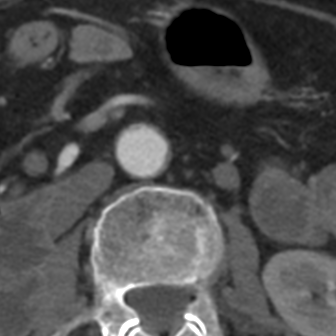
Axial CT angiography image of the abdomen.
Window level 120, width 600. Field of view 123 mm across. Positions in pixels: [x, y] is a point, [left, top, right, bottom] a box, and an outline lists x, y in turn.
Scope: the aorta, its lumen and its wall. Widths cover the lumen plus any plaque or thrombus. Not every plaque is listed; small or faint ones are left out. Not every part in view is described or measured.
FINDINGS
Abdominal aorta outline [139, 120, 157, 122, 172, 141, 172, 154, 167, 163, 154, 174, 146, 176, 129, 172, 116, 155, 120, 137]: no aneurysm, dissection or stenosis, 21 x 20 mm. Patent lumen: about 250 HU. Non-calcified plaque or thrombus: outline [139, 120, 156, 122, 167, 136, 163, 138, 150, 127, 134, 127, 133, 124], along the anterior wall.
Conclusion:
No aneurysm, dissection or stenosis here. Atherosclerosis, with non-calcified plaque or thrombus.